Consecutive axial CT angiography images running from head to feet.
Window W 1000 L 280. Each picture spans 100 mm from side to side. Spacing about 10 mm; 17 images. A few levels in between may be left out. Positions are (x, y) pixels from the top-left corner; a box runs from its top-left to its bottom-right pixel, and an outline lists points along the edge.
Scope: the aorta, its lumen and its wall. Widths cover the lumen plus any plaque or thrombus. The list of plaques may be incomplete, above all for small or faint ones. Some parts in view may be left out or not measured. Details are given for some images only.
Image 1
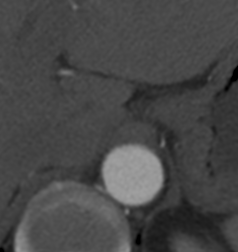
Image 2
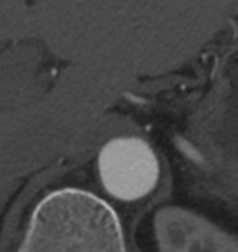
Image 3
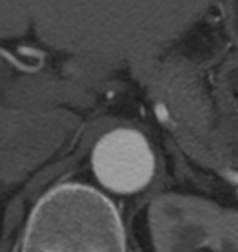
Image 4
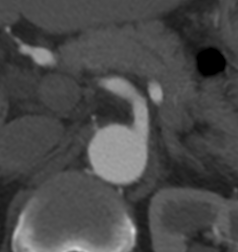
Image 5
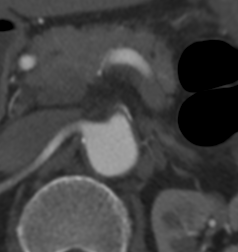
Image 3. Aorta (94, 132)-(151, 189): single lumen, without aneurysm or stenosis, about 25 mm across.
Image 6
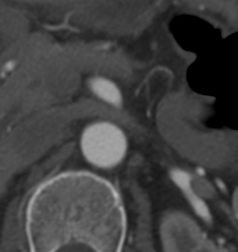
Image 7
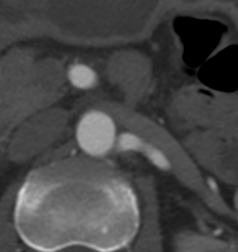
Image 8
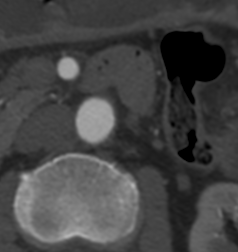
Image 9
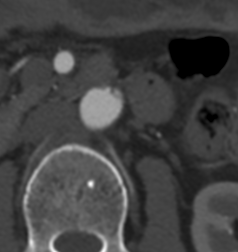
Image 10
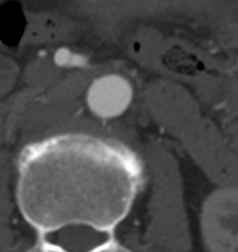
Image 10. Abdominal aorta (90, 76)-(129, 115): single lumen, without aneurysm or stenosis, about 17 mm across.
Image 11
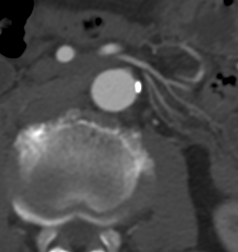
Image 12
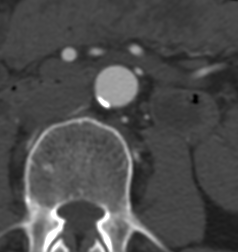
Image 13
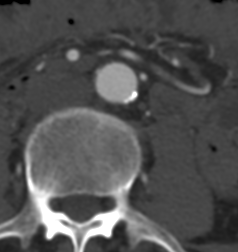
Image 13. Abdominal aorta (98, 64)-(137, 101): not aneurysmal, dissected or narrowed, 18 x 15 mm. Calcified plaque: (134, 94), along the left posterior wall.
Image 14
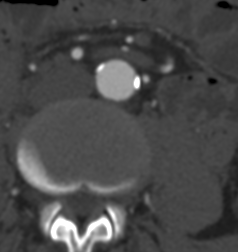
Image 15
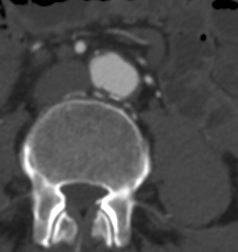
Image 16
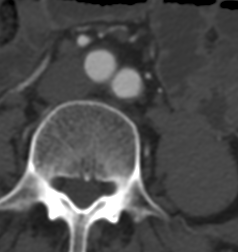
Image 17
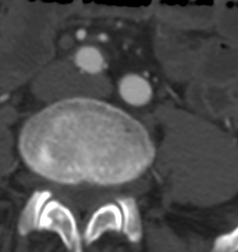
Image 14. Abdominal aorta (98, 62)-(141, 98): single lumen, without aneurysm or stenosis, measuring 19 by 15 mm. Calcified plaque: (101, 67), on the right anterior side; (136, 83), along the left wall.
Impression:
No aneurysm, dissection or stenosis on these images. Atherosclerosis, with calcified plaque.